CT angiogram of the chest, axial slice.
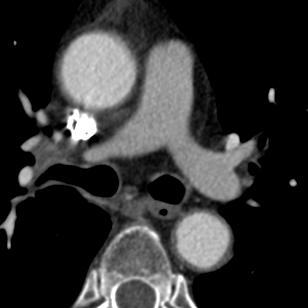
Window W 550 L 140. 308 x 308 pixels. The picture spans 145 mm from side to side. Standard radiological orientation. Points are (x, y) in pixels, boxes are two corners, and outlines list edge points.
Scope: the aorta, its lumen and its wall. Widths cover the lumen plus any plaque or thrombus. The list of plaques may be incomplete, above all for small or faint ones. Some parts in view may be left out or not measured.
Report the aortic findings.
Ascending aorta: outline (94, 32) (118, 37) (134, 60) (134, 81) (130, 91) (120, 102) (102, 109) (86, 108) (71, 95) (61, 80) (61, 63) (71, 43) (82, 35)
- finding: slightly wide (borderline), with no dissection or stenosis
- size: diameter about 36 mm
- lumen: near 270 HU
Descending thoracic aorta: outline (197, 209) (214, 210) (221, 214) (232, 228) (232, 251) (227, 259) (214, 269) (191, 269) (184, 265) (174, 252) (175, 225) (184, 214)
- finding: no aneurysm, dissection or stenosis
- size: about 29 mm across
- lumen: outline (195, 212) (205, 212) (217, 217) (229, 232) (226, 250) (220, 259) (208, 268) (193, 265) (177, 250) (175, 232) (178, 223) (185, 216)
- non-calcified plaque or thrombus: (227, 254), on the left posterior side, about 50 HU